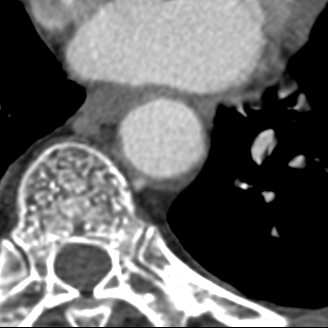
Axial CT angiogram image of the chest.
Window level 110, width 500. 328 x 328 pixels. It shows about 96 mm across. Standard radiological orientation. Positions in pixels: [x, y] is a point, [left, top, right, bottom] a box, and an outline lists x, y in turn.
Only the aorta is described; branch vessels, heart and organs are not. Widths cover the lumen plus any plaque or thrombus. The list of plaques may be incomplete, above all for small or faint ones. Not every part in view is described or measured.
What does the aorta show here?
Descending aorta outline [156, 98, 182, 103, 201, 129, 201, 170, 170, 187, 147, 187, 137, 179, 121, 133, 124, 119, 136, 107]: single lumen, without aneurysm or stenosis, 27 x 23 mm. Patent lumen: about 250 HU. Non-calcified plaque or thrombus: outline [197, 159, 201, 160, 201, 170, 170, 187, 147, 187, 137, 179, 139, 170, 151, 176, 184, 172], along the posterior wall, about 60 HU.